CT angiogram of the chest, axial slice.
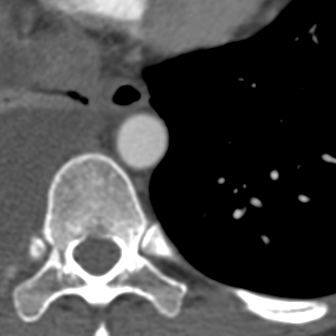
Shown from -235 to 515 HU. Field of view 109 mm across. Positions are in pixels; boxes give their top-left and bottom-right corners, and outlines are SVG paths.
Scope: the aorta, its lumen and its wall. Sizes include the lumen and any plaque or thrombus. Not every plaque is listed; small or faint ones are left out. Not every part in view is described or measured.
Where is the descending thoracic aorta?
x1=118 y1=117 x2=163 y2=166.
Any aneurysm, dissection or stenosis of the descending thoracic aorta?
Normal.
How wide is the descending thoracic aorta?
Measuring 16 by 15 mm.
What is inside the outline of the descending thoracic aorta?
Lumen: about 300 HU.